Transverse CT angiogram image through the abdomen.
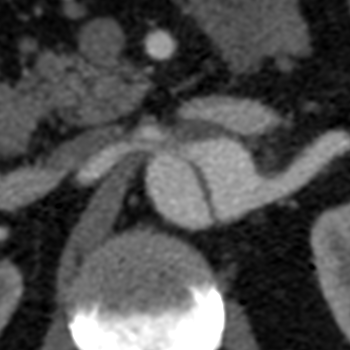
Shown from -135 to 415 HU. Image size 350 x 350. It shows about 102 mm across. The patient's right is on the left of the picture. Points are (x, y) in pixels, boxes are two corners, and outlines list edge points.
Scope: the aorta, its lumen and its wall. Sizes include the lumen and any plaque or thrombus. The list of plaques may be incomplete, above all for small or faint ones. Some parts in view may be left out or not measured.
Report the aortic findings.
Abdominal aorta outline (195, 142) (214, 142) (246, 158) (258, 175) (258, 184) (234, 217) (185, 226) (158, 208) (148, 191) (148, 166) (158, 151): dissection, measuring 32 by 24 mm. True lumen: (229, 182), along the left wall, about 210 HU. False lumen: outline (170, 149) (177, 156) (182, 152) (193, 170) (207, 204) (209, 224) (185, 226) (175, 222) (158, 208) (148, 191) (148, 166) (158, 151), along the right wall, about 200 HU.